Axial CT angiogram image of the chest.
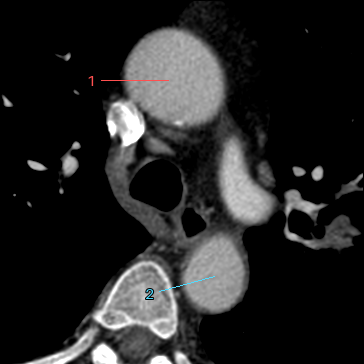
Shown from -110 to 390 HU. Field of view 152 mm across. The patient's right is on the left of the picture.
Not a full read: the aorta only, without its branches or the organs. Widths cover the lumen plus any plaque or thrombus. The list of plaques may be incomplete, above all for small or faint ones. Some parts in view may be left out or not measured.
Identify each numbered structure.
1. Contrast-filled lumen of the ascending aorta.
2. Contrast-filled lumen of the descending aorta.
Mild dilatation of the ascending aorta and descending aorta. Atherosclerosis, with non-calcified plaque or thrombus.